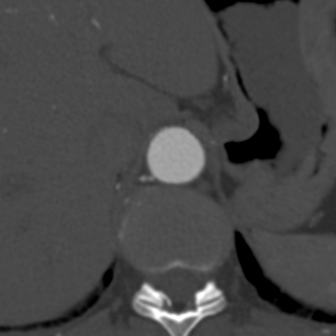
Axial CT angiography image of the aorta.
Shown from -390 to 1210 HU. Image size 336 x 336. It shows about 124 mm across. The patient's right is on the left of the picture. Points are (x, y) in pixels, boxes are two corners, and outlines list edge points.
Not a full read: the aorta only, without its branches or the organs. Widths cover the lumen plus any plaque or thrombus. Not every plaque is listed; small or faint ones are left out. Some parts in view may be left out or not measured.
Findings:
Aorta outline (171, 125) (187, 129) (204, 149) (204, 167) (200, 173) (180, 184) (159, 181) (147, 166) (150, 139) (160, 129): single lumen, without aneurysm or stenosis, about 22 mm across.
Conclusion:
No aneurysm, dissection or stenosis here.